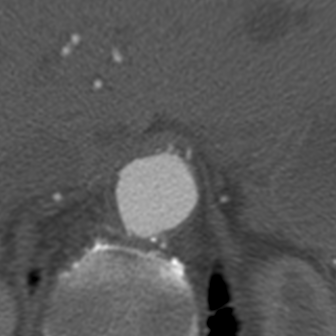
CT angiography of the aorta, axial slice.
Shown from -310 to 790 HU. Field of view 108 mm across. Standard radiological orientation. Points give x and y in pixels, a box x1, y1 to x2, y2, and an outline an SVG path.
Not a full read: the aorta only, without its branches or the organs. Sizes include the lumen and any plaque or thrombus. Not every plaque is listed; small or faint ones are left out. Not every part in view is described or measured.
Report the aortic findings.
Aorta x1=110 y1=153 x2=197 y2=242: not aneurysmal, dissected or narrowed, about 27 mm across.